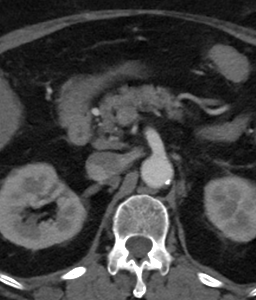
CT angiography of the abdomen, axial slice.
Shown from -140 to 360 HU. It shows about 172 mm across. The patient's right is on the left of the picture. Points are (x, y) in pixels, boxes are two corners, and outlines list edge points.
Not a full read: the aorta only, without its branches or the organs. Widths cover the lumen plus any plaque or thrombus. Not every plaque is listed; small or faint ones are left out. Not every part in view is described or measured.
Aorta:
Abdominal aorta (142, 155)-(173, 188): single lumen, without aneurysm or stenosis, measuring 23 by 21 mm. Patent lumen: near 200 HU. Wall calcification: (167, 182), on the left posterior side.
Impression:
No aneurysm, dissection or stenosis here. Atherosclerosis, with aortic wall calcification.